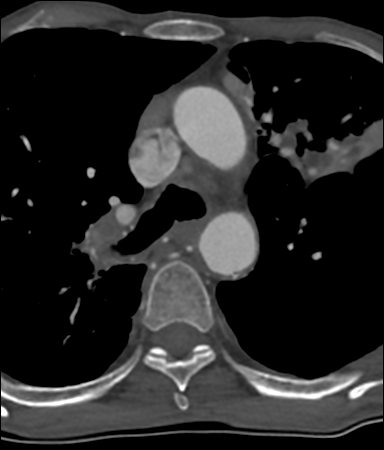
Axial CT angiography image of the chest.
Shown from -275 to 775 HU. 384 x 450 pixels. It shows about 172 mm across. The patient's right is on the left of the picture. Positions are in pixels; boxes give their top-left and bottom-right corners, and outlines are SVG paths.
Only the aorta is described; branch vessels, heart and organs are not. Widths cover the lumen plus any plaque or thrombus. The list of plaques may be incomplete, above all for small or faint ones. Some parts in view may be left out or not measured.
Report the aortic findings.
Ascending aorta x1=174 y1=87 x2=245 y2=167: not aneurysmal, dissected or narrowed, about 27 mm wide, cut at a slant. Contrast-filled lumen: about 410 HU.
Descending aorta x1=198 y1=213 x2=255 y2=278: no aneurysm, dissection or stenosis, measuring 30 by 26 mm.